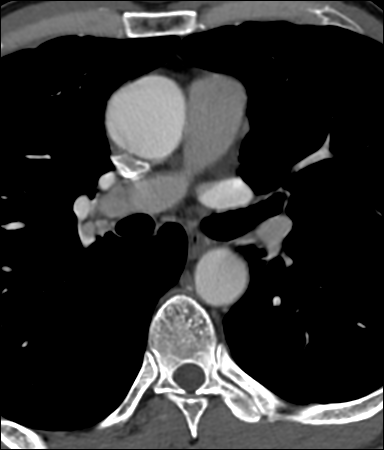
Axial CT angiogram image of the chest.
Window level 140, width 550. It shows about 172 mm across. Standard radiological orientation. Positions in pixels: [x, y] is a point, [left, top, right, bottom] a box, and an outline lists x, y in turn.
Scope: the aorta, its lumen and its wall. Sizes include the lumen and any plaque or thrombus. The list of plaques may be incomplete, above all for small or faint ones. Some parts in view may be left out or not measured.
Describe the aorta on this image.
Ascending aorta [108, 77, 183, 158]: borderline calibre; not dissected or narrowed, about 35 mm across. Contrast-filled lumen: near 250 HU.
Descending aorta [197, 251, 243, 302]: no aneurysm, dissection or stenosis, diameter about 22 mm. Contrast-filled lumen: about 210 HU.